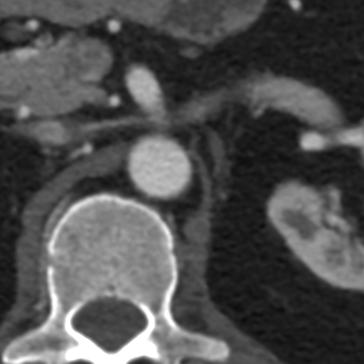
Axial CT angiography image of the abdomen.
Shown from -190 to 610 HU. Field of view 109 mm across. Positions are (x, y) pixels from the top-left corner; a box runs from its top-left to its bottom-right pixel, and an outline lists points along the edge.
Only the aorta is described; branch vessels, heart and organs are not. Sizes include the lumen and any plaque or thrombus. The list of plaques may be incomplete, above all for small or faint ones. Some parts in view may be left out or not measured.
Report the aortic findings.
[{"segment": "abdominal aorta", "location": "(130, 137)-(190, 197)", "finding": "unremarkable", "size": "19 x 17 mm"}]